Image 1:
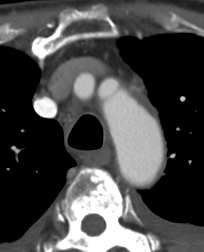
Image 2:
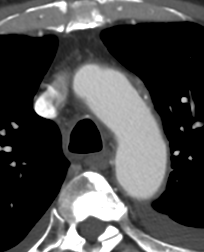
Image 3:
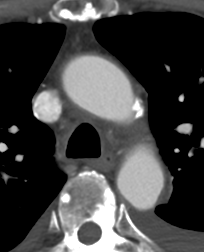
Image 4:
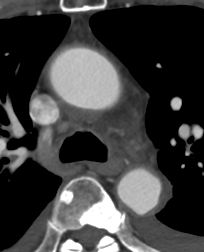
CT angiogram of the aorta, axial stack going downward.
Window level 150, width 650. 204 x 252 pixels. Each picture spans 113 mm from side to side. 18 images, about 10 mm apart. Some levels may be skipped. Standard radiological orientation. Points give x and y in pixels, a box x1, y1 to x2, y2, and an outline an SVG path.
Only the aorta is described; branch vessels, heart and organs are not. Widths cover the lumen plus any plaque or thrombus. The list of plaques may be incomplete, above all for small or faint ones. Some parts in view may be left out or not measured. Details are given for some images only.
Image 4. Ascending aorta outline M71 49H85L96 52L112 66L117 76L118 93L111 103L98 108L77 106L67 101L56 90L51 79L52 67L62 53Z: single lumen, without aneurysm or stenosis, short axis about 31 mm (oblique cut). Descending aorta outline M133 165L152 166L166 179L167 198L165 204L157 212L150 215H136L127 211L119 203L116 196V182L120 174L127 167Z: not aneurysmal, dissected or narrowed, measuring 30 by 28 mm. Patent lumen: (x=139, y=190). Non-calcified plaque or thrombus: (x=162, y=199), around most of the circumference.
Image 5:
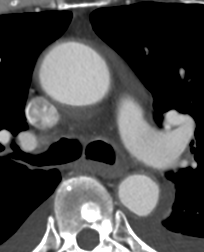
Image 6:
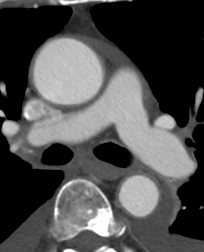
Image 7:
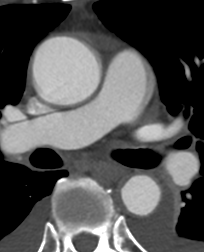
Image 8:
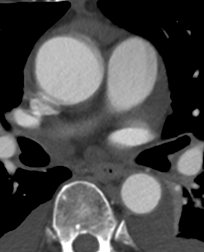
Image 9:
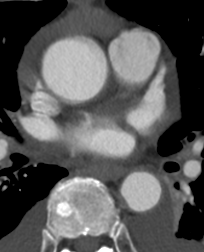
Image 8. Proximal ascending aorta outline M61 36H81L100 56V82L86 97L77 103H48L40 96L36 88V56L50 41Z: borderline calibre; not dissected or narrowed, diameter about 38 mm. Descending aorta outline M136 174H145L159 185V198L148 211L132 210L122 197V189L127 179Z: single lumen, without aneurysm or stenosis, diameter about 21 mm.
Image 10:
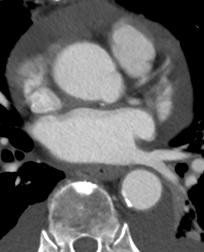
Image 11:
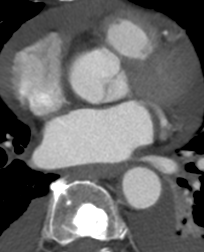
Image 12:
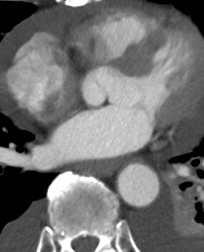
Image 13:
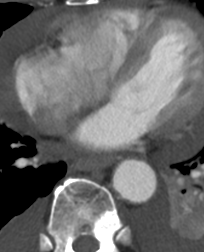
Image 10. Proximal ascending aorta outline M71 38H95L106 45L117 58V74L99 98L78 100L66 94L53 79V53L58 46Z: slightly wide (borderline), with no dissection or stenosis, measuring 37 by 35 mm. Descending aorta outline M132 171H146L152 174L160 184L158 199L144 210L130 209L119 197L121 179Z: no aneurysm, dissection or stenosis, diameter about 23 mm. Wall calcification: (x=129, y=204), on the right posterior side.
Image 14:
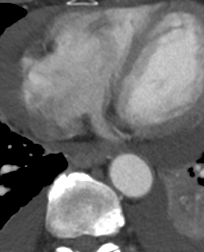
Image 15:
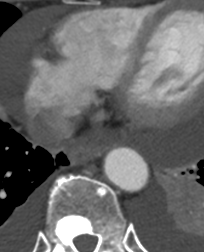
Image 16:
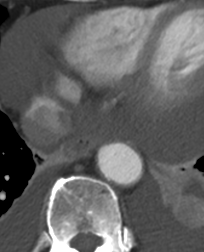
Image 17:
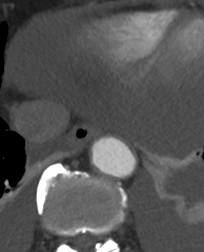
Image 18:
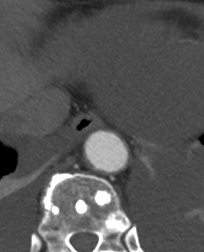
Image 14. Descending aorta outline M124 155L136 156L147 166L150 182L148 188L141 194H127L113 182L111 175L113 162Z: not aneurysmal, dissected or narrowed, 24 x 20 mm.
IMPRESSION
Borderline calibre of the ascending aorta, seen from images 3 to 10. No dissection or stenosis on these images. Atherosclerosis, with calcified and non-calcified wall material.